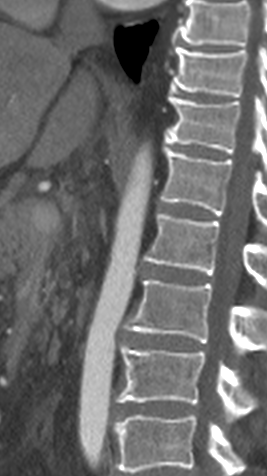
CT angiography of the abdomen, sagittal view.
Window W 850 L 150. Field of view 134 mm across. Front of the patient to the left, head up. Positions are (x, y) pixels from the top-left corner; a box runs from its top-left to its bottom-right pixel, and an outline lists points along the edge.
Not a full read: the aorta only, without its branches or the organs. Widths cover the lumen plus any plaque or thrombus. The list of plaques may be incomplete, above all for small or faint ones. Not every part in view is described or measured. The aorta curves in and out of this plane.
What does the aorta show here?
Abdominal aorta outline (140, 152) (147, 154) (150, 173) (134, 274) (123, 315) (114, 333) (112, 351) (114, 356) (102, 446) (99, 454) (86, 454) (80, 436) (85, 351) (103, 283) (112, 260) (122, 202) (129, 188) (130, 180) (133, 178) (132, 172): not aneurysmal, dissected or narrowed, only partly in this plane.